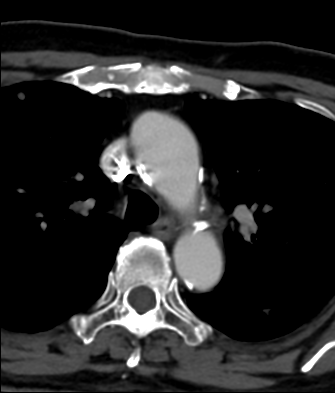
CT angiogram of the upper chest, axial slice.
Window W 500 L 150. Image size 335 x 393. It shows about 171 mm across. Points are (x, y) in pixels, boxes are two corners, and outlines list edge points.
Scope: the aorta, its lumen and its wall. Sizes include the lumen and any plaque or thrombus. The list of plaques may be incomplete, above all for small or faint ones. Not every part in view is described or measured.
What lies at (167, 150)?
Contrast-filled lumen of the aortic arch.
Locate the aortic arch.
(131, 111)-(202, 216).
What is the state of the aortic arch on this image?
Single lumen, without aneurysm or stenosis.
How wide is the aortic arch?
Seen along its length, about 32 mm in width.
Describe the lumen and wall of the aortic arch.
Contrast-filled lumen: near 230 HU. Wall calcification: (146, 179); (200, 176).
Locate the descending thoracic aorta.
(173, 219)-(222, 291).
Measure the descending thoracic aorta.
Short axis about 24 mm (oblique cut).
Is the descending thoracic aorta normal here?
Single lumen, without aneurysm or stenosis.
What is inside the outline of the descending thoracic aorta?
Contrast-filled lumen: about 230 HU. Wall calcification: (189, 285), on the posterior side; (201, 227), on the anterior side.